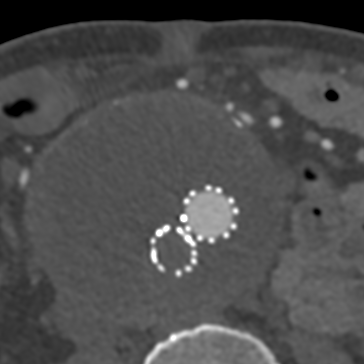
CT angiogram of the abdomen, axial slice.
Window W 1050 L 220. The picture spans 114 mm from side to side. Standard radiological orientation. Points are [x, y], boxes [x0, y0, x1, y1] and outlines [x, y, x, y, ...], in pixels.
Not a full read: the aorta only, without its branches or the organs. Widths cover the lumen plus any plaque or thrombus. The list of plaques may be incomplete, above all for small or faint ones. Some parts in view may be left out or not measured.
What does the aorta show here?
Abdominal aorta: [28, 88, 279, 321]
- finding: aneurysmal
- size: diameter about 77 mm
- lumen: outline [206, 189, 219, 193, 229, 214, 224, 225, 214, 233, 200, 235, 186, 225, 188, 217, 184, 213, 188, 198], on the left side
- non-calcified wall material: [104, 184], around most of the circumference
Bright stent struts ring the lumen.